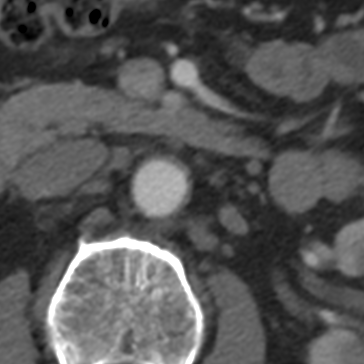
CT angiography of the abdomen, axial slice.
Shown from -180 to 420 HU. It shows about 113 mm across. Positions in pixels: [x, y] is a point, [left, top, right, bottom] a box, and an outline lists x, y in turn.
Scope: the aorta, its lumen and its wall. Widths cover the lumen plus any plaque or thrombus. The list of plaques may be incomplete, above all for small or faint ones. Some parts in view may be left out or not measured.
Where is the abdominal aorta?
Outline [156, 154, 176, 158, 187, 169, 191, 189, 180, 207, 163, 215, 147, 215, 134, 200, 134, 176, 139, 165].
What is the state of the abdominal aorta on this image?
Single lumen, without aneurysm or stenosis.
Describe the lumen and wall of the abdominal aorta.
Patent lumen: about 230 HU.
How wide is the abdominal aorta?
Diameter about 19 mm.